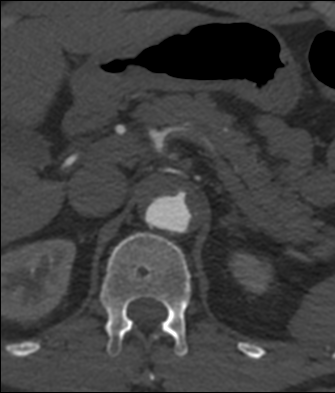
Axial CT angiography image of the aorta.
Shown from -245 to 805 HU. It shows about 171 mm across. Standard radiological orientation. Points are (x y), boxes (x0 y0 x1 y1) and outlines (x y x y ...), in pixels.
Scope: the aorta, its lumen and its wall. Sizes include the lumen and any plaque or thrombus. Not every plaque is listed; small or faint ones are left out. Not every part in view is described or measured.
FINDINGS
Aorta (136 179 202 231): non-enhancing thickening of the wall, measuring 36 by 25 mm. Contrast-filled lumen: outline (180 191 185 193 184 202 190 213 186 230 170 231 148 224 145 220 145 213 153 200 168 195 174 197), along the posterior wall, taking 50% of the vessel's area. Wall thickening: outline (164 179 173 181 178 186 177 189 174 192 154 194 147 206 140 211 136 207 136 199 140 191 151 183), along the right anterior wall; outline (187 193 197 195 202 207 202 224 198 228 193 228 191 225 193 214 186 199), on the left side.
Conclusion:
Non-enhancing wall thickening of the aorta.